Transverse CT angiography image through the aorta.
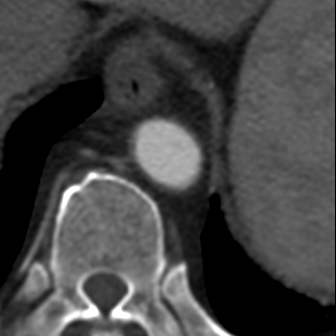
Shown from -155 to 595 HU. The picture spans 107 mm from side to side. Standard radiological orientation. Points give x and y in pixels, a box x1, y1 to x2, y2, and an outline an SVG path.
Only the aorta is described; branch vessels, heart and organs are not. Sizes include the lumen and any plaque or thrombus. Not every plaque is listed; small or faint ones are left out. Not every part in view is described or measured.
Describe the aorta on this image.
Aorta outline M147 121H169L181 127L196 144L199 169L186 185H166L154 179L137 160V131Z: no aneurysm, dissection or stenosis, short axis about 18 mm (oblique cut). Patent lumen: about 340 HU.